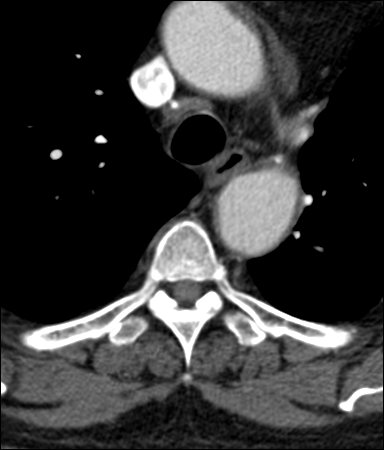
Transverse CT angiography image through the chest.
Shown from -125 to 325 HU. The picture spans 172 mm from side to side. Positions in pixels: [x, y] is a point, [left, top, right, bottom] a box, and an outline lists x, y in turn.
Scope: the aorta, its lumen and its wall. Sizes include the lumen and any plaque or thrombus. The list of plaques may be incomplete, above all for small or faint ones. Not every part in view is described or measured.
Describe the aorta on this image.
[{"segment": "ascending aorta", "location": "outline [185, 1, 221, 3, 255, 36, 260, 51, 261, 77, 254, 87, 239, 95, 209, 92, 189, 83, 173, 67, 165, 45, 165, 21, 171, 11]", "finding": "slightly wide (borderline), with no dissection or stenosis", "size": "partly outside the picture", "contrast-filled lumen": "about 220 HU"},
{"segment": "descending thoracic aorta", "location": "outline [270, 167, 277, 167, 296, 185, 296, 198, 288, 224, 269, 248, 259, 252, 231, 248, 222, 237, 219, 198, 234, 177, 259, 173]", "finding": "mild dilatation", "size": "about 32 mm wide, cut at a slant", "contrast-filled lumen": "about 200 HU"}]